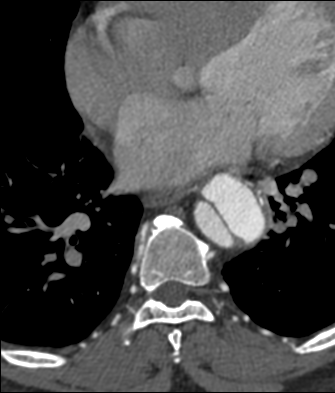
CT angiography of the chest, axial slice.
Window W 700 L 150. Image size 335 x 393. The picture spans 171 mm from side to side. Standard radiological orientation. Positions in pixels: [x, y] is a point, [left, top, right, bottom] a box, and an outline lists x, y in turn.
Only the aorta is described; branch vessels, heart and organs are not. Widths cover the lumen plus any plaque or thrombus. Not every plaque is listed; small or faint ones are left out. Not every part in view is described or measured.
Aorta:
Descending aorta outline [235, 178, 241, 178, 247, 187, 259, 191, 264, 196, 264, 211, 271, 221, 271, 227, 264, 236, 253, 243, 239, 241, 230, 247, 222, 247, 209, 239, 198, 227, 194, 210, 205, 187]: dissected, with a true and a false lumen, about 34 mm wide, cut at a slant. True lumen: outline [200, 200, 205, 202, 235, 235, 234, 244, 230, 247, 222, 247, 214, 243, 198, 227, 194, 210], along the right posterior wall. False lumen: [239, 208], about 380 HU.
Summary:
Dissection of the descending aorta.